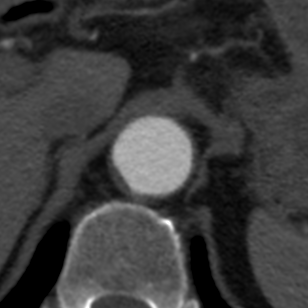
Axial CT angiography image of the aorta.
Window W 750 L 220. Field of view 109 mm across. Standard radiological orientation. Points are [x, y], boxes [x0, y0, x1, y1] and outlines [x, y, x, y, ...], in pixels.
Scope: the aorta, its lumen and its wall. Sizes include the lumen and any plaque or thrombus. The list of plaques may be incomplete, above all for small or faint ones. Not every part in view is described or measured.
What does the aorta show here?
Aorta: [110, 118, 190, 200]
- finding: mildly dilated
- size: about 29 mm across
- contrast-filled lumen: about 340 HU
- non-calcified plaque or thrombus: outline [111, 163, 118, 167, 135, 192, 157, 194, 158, 198, 140, 200, 128, 195, 112, 177], on the right posterior side